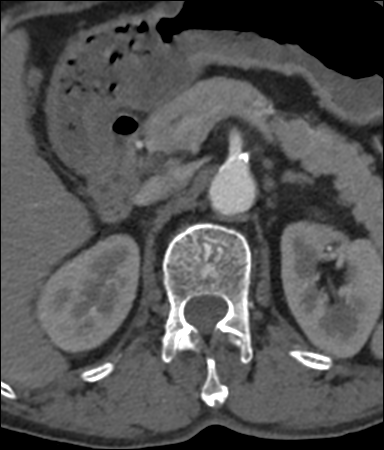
Axial CT angiogram image of the abdomen.
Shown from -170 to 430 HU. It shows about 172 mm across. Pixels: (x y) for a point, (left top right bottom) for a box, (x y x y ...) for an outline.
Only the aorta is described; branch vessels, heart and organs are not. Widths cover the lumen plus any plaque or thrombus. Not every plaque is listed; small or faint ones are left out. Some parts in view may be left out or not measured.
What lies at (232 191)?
Lumen of the abdominal aorta.
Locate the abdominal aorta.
(212 168 252 221).
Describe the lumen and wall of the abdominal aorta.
Lumen: near 240 HU.
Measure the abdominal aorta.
About 18 mm wide, cut at a slant.
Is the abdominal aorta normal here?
No aneurysm, dissection or stenosis.